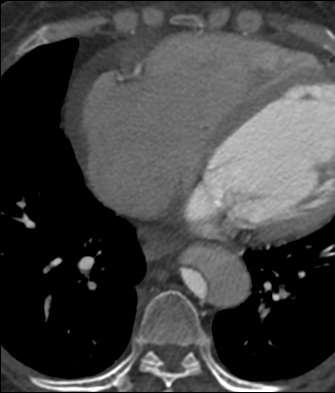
Transverse CT angiography image through the chest.
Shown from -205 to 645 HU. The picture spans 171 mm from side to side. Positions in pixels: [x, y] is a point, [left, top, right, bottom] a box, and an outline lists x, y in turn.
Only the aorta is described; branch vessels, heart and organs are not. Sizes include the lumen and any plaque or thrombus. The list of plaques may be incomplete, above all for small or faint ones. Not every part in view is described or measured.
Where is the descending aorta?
[181, 245, 248, 304].
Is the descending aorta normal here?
Dissection.
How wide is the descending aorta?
Short axis about 28 mm (oblique cut).
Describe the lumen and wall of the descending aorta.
True lumen: outline [182, 267, 203, 271, 201, 275, 207, 280, 208, 292, 205, 299, 202, 300, 187, 287, 181, 275], on the right side. False lumen: [226, 278], near 170 HU.